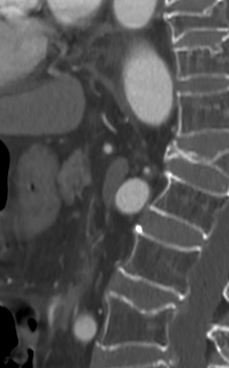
CT angiography of the abdomen, sagittal view.
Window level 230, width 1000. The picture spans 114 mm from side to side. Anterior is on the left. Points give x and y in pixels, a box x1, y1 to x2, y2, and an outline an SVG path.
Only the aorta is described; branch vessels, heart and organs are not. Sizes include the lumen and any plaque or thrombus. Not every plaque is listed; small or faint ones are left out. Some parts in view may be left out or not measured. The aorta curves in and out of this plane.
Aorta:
Descending thoracic aorta x1=114 y1=0 x2=157 y2=27: no aneurysm, dissection or stenosis, only partly in this plane. Non-calcified plaque or thrombus: (x=149, y=24), about 60 HU.
Aorta from the diaphragm to the abdominal part x1=125 y1=49 x2=172 y2=122: no aneurysm, dissection or stenosis, greatest width here about 22 mm.
Abdominal aorta x1=117 y1=181 x2=148 y2=210: no aneurysm, dissection or stenosis, greatest width here about 13 mm.
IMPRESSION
No aneurysm, dissection or stenosis here. Atherosclerosis, with non-calcified plaque or thrombus.